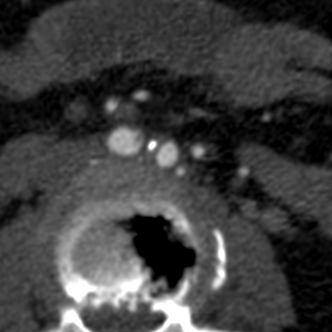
Axial CT angiogram image of the lower abdomen.
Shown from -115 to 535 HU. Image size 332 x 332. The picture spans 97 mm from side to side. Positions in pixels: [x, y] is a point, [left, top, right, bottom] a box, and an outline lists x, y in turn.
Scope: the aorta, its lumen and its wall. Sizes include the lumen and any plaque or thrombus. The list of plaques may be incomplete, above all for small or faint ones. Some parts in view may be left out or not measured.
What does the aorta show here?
Right iliac artery [111, 129, 135, 151]: no aneurysm, dissection or stenosis, about 7 mm across.
Left iliac artery [157, 143, 176, 165]: not aneurysmal, dissected or narrowed, about 5 mm wide, cut at a slant. Lumen: near 340 HU.